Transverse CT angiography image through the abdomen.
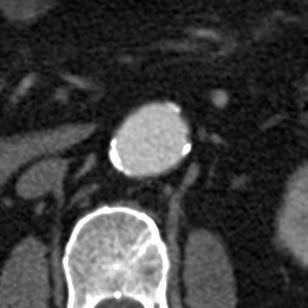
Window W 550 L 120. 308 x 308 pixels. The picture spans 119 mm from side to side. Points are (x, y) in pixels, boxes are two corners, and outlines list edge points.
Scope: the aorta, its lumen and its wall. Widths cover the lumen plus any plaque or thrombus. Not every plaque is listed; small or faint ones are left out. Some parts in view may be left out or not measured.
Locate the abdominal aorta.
(109, 103)-(188, 175).
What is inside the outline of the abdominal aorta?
Contrast-filled lumen: about 230 HU. Wall calcification: (113, 153), along the right posterior wall; (187, 148), along the left wall.
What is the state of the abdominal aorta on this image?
No dissection or stenosis seen; the true width is hard to judge on this cut.
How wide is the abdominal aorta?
Short axis about 25 mm (oblique cut).